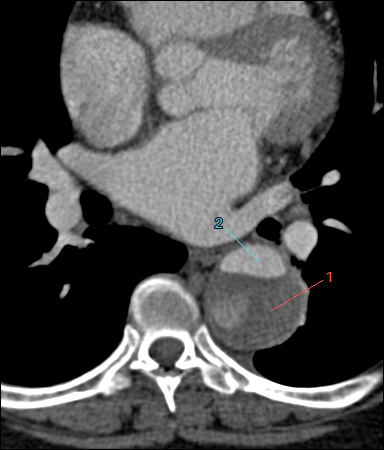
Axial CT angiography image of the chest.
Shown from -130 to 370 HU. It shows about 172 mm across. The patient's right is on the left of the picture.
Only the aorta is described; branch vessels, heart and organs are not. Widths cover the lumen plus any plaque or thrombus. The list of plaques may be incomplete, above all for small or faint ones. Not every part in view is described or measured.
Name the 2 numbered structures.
1. Non-calcified wall material in the descending aorta.
2. True lumen of the descending aorta.
Dissection of the descending aorta.